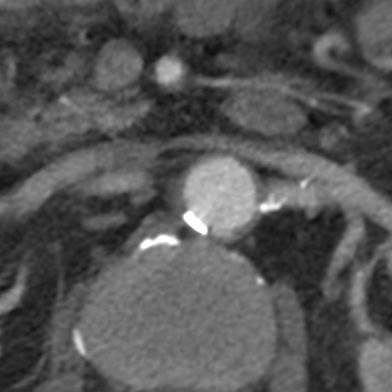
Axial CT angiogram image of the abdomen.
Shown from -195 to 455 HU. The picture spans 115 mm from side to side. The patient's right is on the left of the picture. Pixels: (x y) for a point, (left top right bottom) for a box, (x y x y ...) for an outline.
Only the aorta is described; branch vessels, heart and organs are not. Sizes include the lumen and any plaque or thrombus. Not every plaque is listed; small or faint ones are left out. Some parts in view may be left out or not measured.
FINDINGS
Abdominal aorta outline (213 157 232 157 242 163 255 176 262 192 262 212 236 238 204 238 183 219 178 205 185 175 204 159): single lumen, without aneurysm or stenosis, measuring 25 by 24 mm. Contrast-filled lumen: outline (217 157 232 157 250 173 255 201 260 204 259 210 230 235 215 235 203 221 206 212 198 206 187 206 183 196 192 168). Non-calcified wall material: (182 202), on the right side. Wall calcification: (199 227), on the right posterior side.
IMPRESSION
No aneurysm, dissection or stenosis here. Calcified and non-calcified wall material.